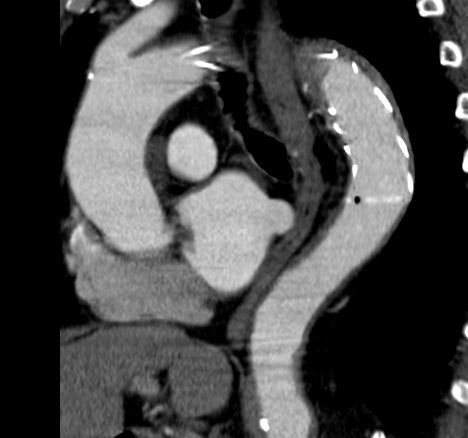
Oblique sagittal (candy-cane) CT angiogram reformat of the thoracic aorta.
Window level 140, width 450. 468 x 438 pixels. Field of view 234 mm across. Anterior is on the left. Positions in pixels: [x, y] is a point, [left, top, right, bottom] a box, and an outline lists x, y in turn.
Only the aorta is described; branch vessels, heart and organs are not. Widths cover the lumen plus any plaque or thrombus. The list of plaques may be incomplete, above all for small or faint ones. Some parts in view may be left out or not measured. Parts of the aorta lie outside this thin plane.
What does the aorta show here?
Aorta from the ascending part to the arch outline [183, 44, 191, 53, 206, 57, 193, 62, 205, 73, 157, 117, 146, 135, 142, 159, 163, 217, 161, 230, 172, 233, 108, 236, 84, 213, 66, 168, 72, 132, 89, 88, 87, 74, 104, 59]: borderline in width in the ascending part, below aneurysm size; no dissection or stenosis, greatest width here about 38 mm. Calcified plaque: [90, 76].
Aorta from the arch to the diaphragm [251, 42, 409, 437]: single lumen, without dissection or stenosis; this cut does not show the true width, cut off-center by this plane. Non-calcified wall material: [277, 69]; [313, 75]; [388, 95]. Calcified plaque: [265, 426].